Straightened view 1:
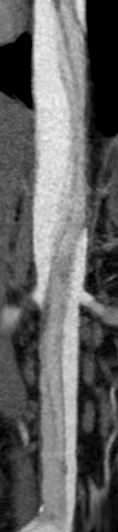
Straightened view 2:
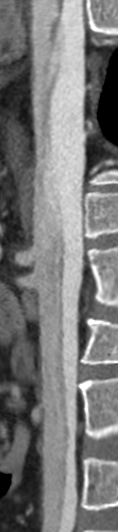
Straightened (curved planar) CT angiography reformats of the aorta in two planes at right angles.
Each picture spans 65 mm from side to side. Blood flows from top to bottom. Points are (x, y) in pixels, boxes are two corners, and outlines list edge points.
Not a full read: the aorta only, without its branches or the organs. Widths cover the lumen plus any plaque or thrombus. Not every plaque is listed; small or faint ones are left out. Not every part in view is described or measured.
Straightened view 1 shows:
[{"segment": "aorta from the descending thoracic part to the abdominal part", "location": "(27, 0)-(87, 531)", "finding": "dissected, with a true and a false lumen", "size": "greatest width here about 29 mm", "true lumen": "(54, 415), near 220 HU", "false lumen": "(52, 148); (71, 347); (80, 8)"}]
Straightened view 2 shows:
[{"segment": "aorta from the descending thoracic part to the abdominal part", "location": "(25, 0)-(86, 531)", "finding": "dissected, with a true and a false lumen", "size": "greatest width here about 29 mm", "true lumen": "(47, 254)", "false lumen": "(65, 157), near 390 HU", "non-calcified wall material": "(28, 4)"}]
Summary:
Dissection of the descending thoracic aorta and abdominal aorta.